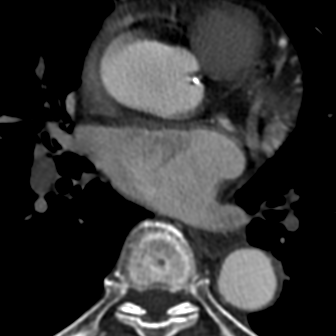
Transverse CT angiography image through the chest.
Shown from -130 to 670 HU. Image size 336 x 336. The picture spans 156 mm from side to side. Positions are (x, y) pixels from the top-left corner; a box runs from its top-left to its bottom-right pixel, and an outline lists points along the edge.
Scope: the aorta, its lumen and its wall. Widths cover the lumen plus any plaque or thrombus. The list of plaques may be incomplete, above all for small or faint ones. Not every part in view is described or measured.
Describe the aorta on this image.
[{"segment": "proximal ascending aorta", "location": "(124, 70)", "finding": "no dissection or stenosis seen"},
{"segment": "descending aorta", "location": "outline (241, 250) (261, 252) (269, 260) (275, 277) (272, 296) (256, 308) (244, 308) (232, 303) (219, 288) (225, 260) (235, 251)", "finding": "single lumen, without aneurysm or stenosis", "size": "measuring 28 by 26 mm"}]